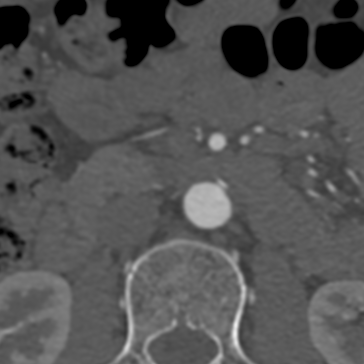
CT angiogram of the abdomen, axial slice.
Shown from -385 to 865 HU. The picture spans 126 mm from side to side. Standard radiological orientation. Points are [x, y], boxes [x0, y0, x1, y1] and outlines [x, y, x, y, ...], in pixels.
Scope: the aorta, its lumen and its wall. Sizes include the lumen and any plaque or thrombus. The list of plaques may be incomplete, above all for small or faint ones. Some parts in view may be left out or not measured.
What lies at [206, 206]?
Lumen of the abdominal aorta.
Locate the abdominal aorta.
Outline [210, 181, 224, 184, 230, 216, 218, 226, 204, 228, 196, 226, 187, 216, 185, 194, 193, 184].
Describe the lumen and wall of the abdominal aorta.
Lumen: about 480 HU.
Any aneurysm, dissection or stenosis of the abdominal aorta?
Not aneurysmal, dissected or narrowed.
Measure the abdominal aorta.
17 x 16 mm.